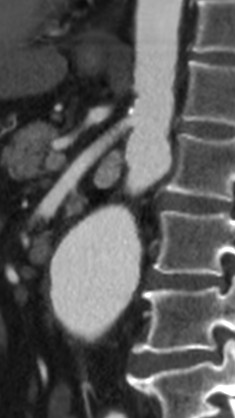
Sagittal CT angiogram reformat of the abdominal aorta.
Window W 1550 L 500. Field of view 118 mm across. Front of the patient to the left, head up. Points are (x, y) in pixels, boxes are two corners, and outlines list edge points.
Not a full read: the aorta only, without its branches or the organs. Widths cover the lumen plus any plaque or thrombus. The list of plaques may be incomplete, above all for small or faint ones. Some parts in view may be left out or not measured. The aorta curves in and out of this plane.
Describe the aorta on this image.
Aorta from the descending thoracic part to the abdominal part (125, 0)-(183, 189): not aneurysmal, dissected or narrowed, greatest width here about 22 mm.
Abdominal aorta (43, 205)-(141, 347): aneurysmal, up to about 44 mm wide on this picture. Non-calcified plaque or thrombus: outline (49, 309) (52, 309) (60, 325) (54, 325) (48, 319); (122, 317).